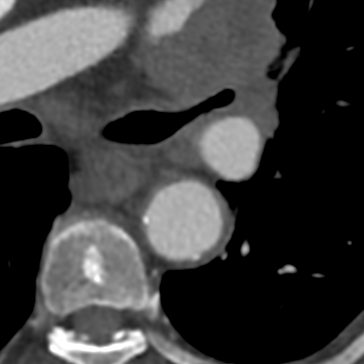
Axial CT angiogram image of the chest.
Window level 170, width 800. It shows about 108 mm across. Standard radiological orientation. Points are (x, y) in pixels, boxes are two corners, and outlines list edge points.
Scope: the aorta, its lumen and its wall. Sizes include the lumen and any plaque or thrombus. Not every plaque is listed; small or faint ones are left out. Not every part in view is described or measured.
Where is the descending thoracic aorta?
(142, 183)-(220, 258).
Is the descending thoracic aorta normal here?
Not aneurysmal, dissected or narrowed.
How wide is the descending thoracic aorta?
24 x 23 mm.
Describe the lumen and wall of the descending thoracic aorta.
Patent lumen: near 320 HU. Wall calcification: (146, 219), on the right side.